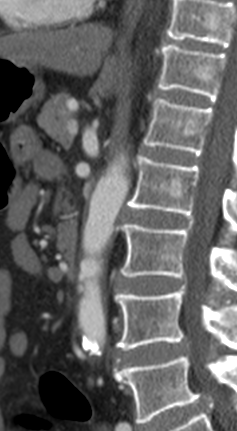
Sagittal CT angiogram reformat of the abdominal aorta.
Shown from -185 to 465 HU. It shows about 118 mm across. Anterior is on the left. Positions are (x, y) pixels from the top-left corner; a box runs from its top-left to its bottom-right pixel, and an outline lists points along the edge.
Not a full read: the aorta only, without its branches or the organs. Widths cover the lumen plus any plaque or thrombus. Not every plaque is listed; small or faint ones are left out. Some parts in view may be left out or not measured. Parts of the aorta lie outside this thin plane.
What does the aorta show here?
Abdominal aorta: outline (113, 164) (123, 164) (127, 190) (112, 223) (111, 234) (114, 236) (102, 276) (105, 301) (102, 356) (91, 357) (84, 351) (79, 336) (83, 330) (77, 289) (83, 258) (82, 243) (92, 195)
- finding: no aneurysm, dissection or stenosis
- size: greatest width here about 15 mm
- non-calcified plaque or thrombus: (80, 295); (81, 334); (104, 254)
- calcified plaque: (85, 344)